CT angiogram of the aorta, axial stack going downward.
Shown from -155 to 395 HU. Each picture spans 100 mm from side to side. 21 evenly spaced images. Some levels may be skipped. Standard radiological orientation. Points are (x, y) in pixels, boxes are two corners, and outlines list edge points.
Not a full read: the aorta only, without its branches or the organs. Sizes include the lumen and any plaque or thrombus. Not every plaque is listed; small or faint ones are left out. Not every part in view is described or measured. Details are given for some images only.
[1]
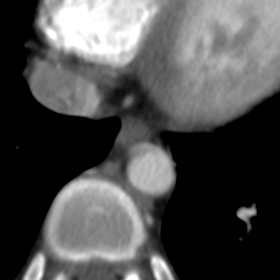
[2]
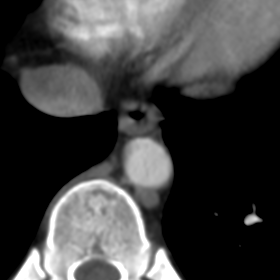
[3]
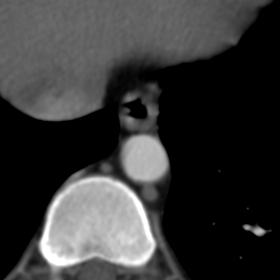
Image 1. Descending thoracic aorta (130, 149)-(170, 192): unremarkable, measuring 16 by 15 mm.
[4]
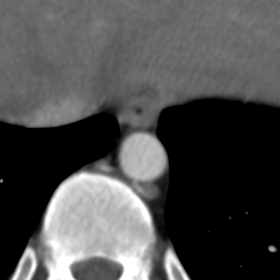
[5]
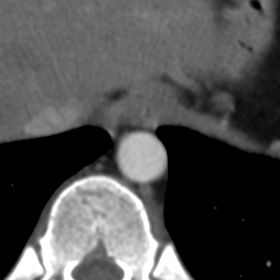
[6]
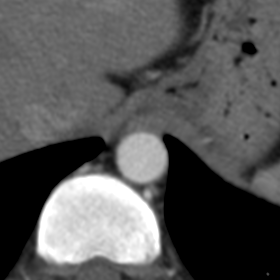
Image 4. Descending thoracic aorta (122, 134)-(162, 178): normal, diameter about 16 mm.
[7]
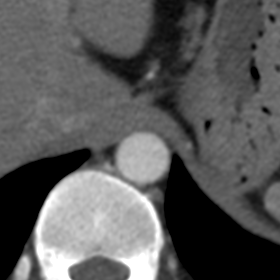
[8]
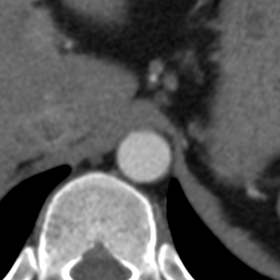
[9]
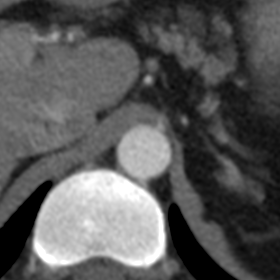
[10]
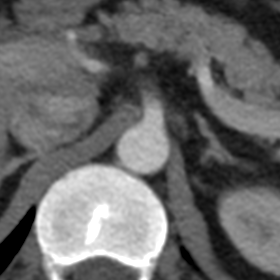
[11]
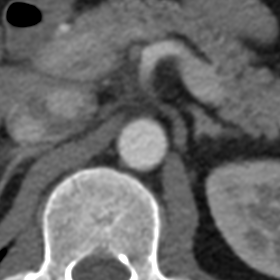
Image 8. Aorta (118, 134)-(168, 180): normal, diameter about 18 mm.
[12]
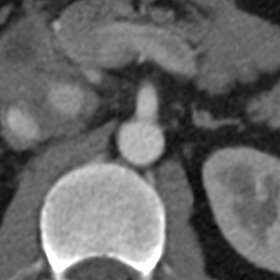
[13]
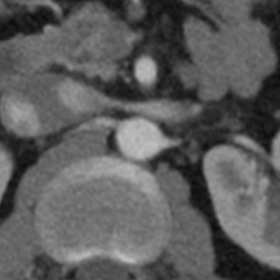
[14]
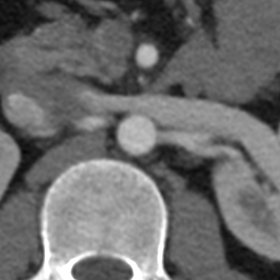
Image 13. Abdominal aorta (118, 121)-(162, 158): normal, measuring 16 by 14 mm.
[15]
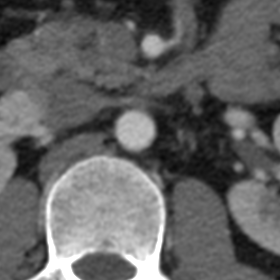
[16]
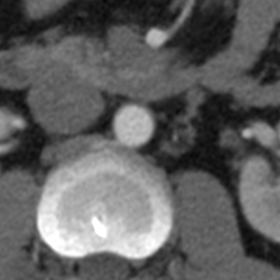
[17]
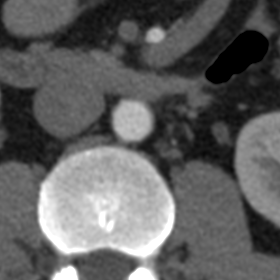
Image 15. Abdominal aorta (118, 112)-(151, 147): normal, diameter about 12 mm.
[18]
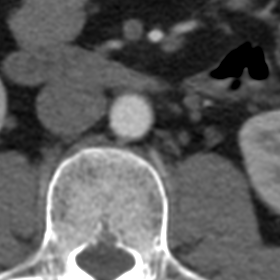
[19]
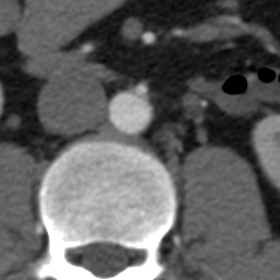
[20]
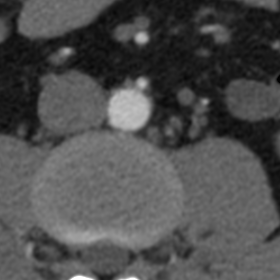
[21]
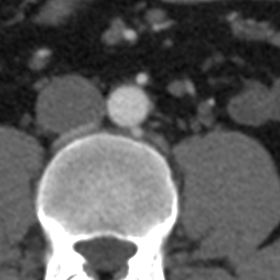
Image 21. Abdominal aorta (109, 87)-(146, 124): unremarkable, measuring 14 by 14 mm.
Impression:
Normal aorta on these images.